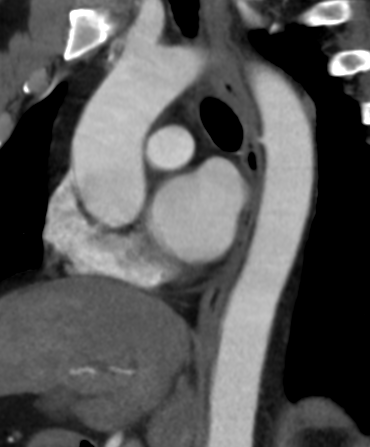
CT angiography, oblique sagittal view along the aortic arch.
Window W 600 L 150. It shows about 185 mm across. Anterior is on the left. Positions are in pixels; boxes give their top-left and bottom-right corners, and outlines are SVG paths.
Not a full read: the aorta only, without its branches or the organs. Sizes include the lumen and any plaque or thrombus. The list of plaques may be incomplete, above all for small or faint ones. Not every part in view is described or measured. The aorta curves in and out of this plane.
FINDINGS
Aorta from the ascending part to the arch outline M132 28L158 32L155 37L158 46L186 49L198 55L201 63L190 81L164 105L144 132L140 156L143 181V197L140 207H87L88 197L76 183L70 181V172L74 167L73 141L89 103L123 56Z: no aneurysm, dissection or stenosis, up to about 34 mm wide on this picture.
Aorta from the descending thoracic part to the diaphragm outline M262 71L284 83L306 120L310 142L309 197L298 241L277 293L265 336L250 446H209L213 421L211 401L224 322L236 287L249 264L267 181L268 152L262 141L265 124L256 80L254 85V77Z: normal, only partly in this plane.
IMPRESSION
No aneurysm, dissection or stenosis here.